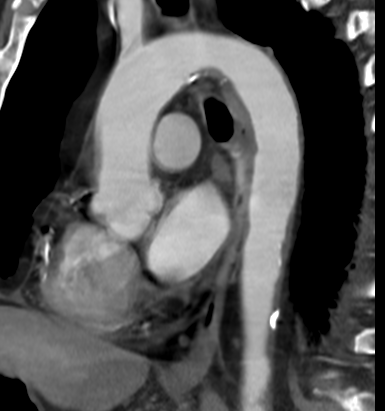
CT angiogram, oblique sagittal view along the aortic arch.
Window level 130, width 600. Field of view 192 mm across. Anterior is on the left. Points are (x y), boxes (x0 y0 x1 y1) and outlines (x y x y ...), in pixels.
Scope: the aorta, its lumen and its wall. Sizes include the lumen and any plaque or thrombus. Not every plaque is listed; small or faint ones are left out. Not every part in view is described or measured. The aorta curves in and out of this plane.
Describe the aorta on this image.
Aorta from the ascending part to the descending thoracic part (93 34 305 410): no aneurysm, dissection or stenosis, up to about 30 mm wide on this picture. Non-calcified wall material: (263 401); (268 343); (285 250). Calcified plaque: (192 78); (273 318).